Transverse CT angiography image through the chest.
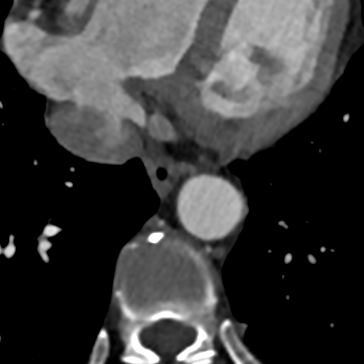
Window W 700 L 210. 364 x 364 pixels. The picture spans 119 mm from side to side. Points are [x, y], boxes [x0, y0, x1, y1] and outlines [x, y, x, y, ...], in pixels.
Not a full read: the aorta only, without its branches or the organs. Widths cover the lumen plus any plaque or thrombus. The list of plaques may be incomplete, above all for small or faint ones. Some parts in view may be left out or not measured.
Aorta:
Descending thoracic aorta [179, 177, 240, 237]: single lumen, without aneurysm or stenosis, measuring 21 by 20 mm. Lumen: about 320 HU.
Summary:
No aneurysm, dissection or stenosis here.